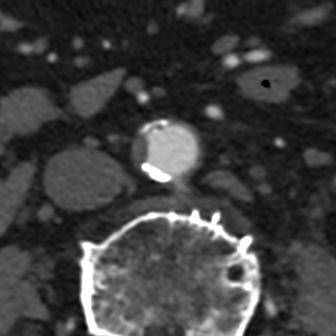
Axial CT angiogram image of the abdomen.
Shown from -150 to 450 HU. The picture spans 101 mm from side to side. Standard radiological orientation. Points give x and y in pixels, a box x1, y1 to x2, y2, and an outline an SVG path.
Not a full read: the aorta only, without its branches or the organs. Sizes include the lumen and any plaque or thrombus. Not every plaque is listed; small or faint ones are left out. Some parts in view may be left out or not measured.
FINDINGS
Abdominal aorta x1=135 y1=121 x2=194 y2=183: not aneurysmal, dissected or narrowed, diameter about 18 mm. Lumen: (x=172, y=149), about 280 HU. Non-calcified plaque or thrombus: (x=142, y=148), on the right side. Wall calcification: (x=159, y=176), on the posterior side.
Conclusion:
No aneurysm, dissection or stenosis here. Atherosclerosis, with calcified plaque and non-calcified plaque or thrombus.